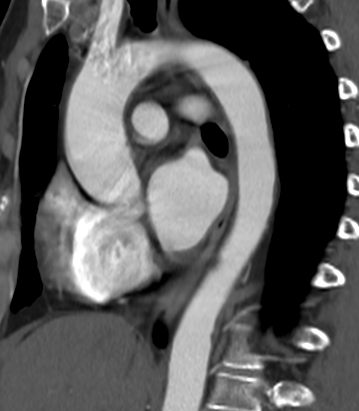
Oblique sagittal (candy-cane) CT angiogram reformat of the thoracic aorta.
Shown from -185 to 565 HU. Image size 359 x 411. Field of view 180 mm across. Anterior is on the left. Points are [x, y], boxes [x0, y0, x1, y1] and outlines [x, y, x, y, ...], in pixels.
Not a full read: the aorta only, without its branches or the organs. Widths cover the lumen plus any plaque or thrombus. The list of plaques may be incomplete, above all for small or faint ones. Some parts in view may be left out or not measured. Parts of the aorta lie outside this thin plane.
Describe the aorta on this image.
Aorta from the ascending part to the arch outline [143, 41, 147, 46, 159, 43, 162, 49, 163, 43, 166, 57, 163, 53, 162, 60, 160, 56, 138, 78, 122, 105, 123, 144, 136, 172, 74, 170, 65, 135, 77, 76, 94, 51]: not aneurysmal, dissected or narrowed, up to about 28 mm wide on this picture.
Aorta from the arch to the diaphragm outline [199, 44, 219, 48, 234, 61, 247, 64, 244, 70, 261, 99, 270, 131, 272, 179, 277, 189, 255, 247, 225, 294, 196, 410, 164, 410, 173, 344, 192, 301, 210, 274, 221, 267, 221, 254, 240, 209, 239, 144, 233, 123, 202, 72, 180, 57, 184, 46]: single lumen, without aneurysm or stenosis, greatest width here about 18 mm. Non-calcified plaque or thrombus: outline [222, 303, 225, 305, 219, 319, 215, 342, 211, 344, 210, 333]; [243, 63]; [275, 186].